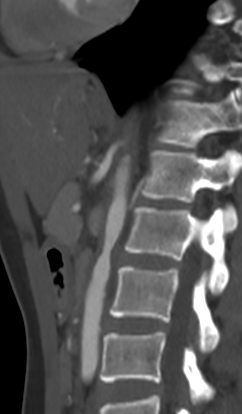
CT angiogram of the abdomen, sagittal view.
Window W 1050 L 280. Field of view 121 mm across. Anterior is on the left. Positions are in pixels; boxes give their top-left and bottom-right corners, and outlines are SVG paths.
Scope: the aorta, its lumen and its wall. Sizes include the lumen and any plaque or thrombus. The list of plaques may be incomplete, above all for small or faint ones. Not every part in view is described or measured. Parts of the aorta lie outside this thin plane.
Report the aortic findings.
Abdominal aorta outline M102 228L123 229L116 248V266L112 270L108 289H86L87 278L90 277V270L94 267Z: luminal narrowing, up to about 11 mm wide on this picture. Contrast-filled lumen: (x=101, y=273). Non-calcified wall material: (x=102, y=238); (x=108, y=284); outline M114 243L117 244L116 266L111 269L110 251Z.
Abdominal aorta x1=82 y1=290 x2=104 y2=372: not aneurysmal, dissected or narrowed, up to about 8 mm wide on this picture.